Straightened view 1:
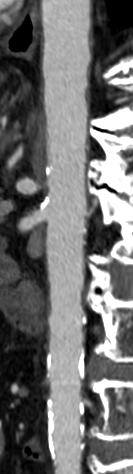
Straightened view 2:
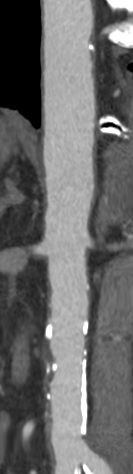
CT angiogram: the aorta straightened along its center line, two perpendicular views.
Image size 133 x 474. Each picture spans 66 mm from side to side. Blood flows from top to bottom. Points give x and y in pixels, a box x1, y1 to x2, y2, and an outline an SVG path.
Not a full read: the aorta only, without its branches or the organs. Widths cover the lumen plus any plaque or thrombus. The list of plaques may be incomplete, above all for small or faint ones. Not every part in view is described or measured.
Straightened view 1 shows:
Aorta from the descending thoracic part to the abdominal part outline M41 0H92L86 116L90 142L83 197L87 202L81 385L85 446L80 473H54L46 440L50 293L44 220L49 196L47 177L42 174L47 139L45 97L40 88Z: no aneurysm, dissection or stenosis, greatest width here about 25 mm. Calcified plaque: (x=49, y=359); (x=50, y=428); (x=81, y=363); (x=81, y=408); (x=82, y=428); (x=84, y=320).
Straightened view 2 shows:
Aorta from the descending thoracic part to the abdominal part outline M42 0H93L95 9L98 111L86 224L92 291L83 438L112 473L50 472L41 350L49 277L46 261L33 250L44 240L48 204Z: single lumen, without aneurysm or stenosis, up to about 27 mm wide on this picture. Non-calcified wall material: (x=46, y=347); (x=48, y=380). Calcified plaque: (x=49, y=330); (x=83, y=390); (x=85, y=328).
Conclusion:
No aneurysm, dissection or stenosis here. Atherosclerosis, with calcified and non-calcified wall material.